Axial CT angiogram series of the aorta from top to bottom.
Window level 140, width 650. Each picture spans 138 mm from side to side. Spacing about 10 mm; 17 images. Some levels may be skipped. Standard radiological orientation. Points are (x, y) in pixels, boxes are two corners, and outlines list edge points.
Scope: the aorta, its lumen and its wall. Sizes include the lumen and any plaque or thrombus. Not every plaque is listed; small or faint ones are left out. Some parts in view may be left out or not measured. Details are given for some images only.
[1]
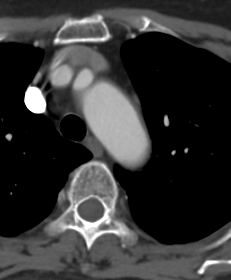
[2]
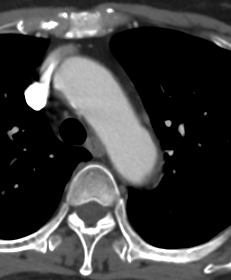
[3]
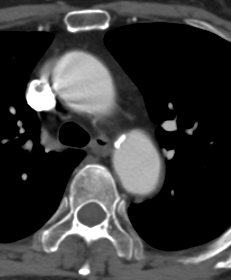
Image 2. Aortic arch outline (70, 58) (86, 59) (102, 67) (118, 85) (140, 127) (148, 133) (155, 149) (155, 158) (151, 168) (138, 181) (126, 178) (116, 168) (105, 144) (85, 116) (78, 114) (56, 91) (55, 75) (63, 63): single lumen, without aneurysm or stenosis, cut lengthwise, about 30 mm wide.
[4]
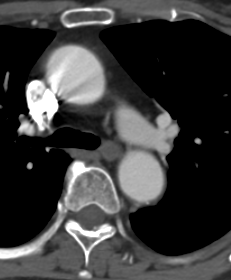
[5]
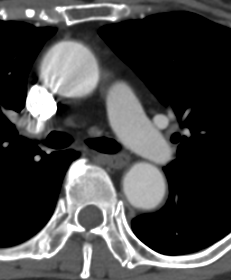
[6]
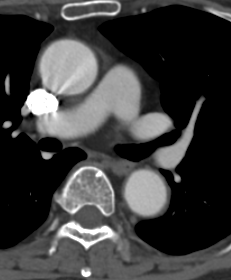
Image 5. Ascending aorta outline (63, 41) (78, 43) (86, 48) (94, 58) (97, 80) (95, 85) (84, 94) (67, 96) (54, 93) (43, 82) (41, 77) (43, 60) (49, 50): not aneurysmal, dissected or narrowed, about 34 mm across. Descending aorta outline (136, 164) (152, 165) (158, 170) (163, 179) (164, 193) (154, 206) (135, 206) (128, 200) (125, 194) (124, 178): not aneurysmal, dissected or narrowed, about 26 mm across.
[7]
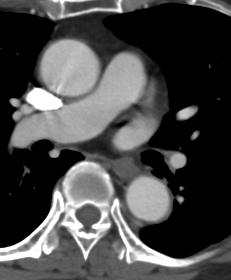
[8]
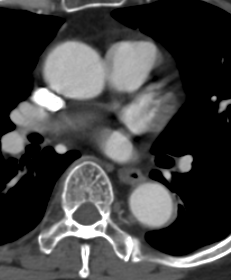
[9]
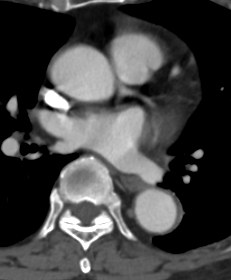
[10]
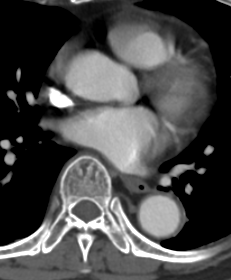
Image 8. Proximal ascending aorta outline (66, 42) (80, 43) (96, 53) (104, 69) (102, 87) (96, 94) (91, 96) (68, 96) (57, 92) (50, 86) (45, 73) (47, 59) (57, 47): slightly wide (borderline), with no dissection or stenosis, measuring 37 by 32 mm. Descending aorta outline (144, 184) (157, 184) (172, 195) (174, 213) (166, 223) (162, 225) (148, 225) (139, 220) (133, 213) (130, 204) (131, 195): not aneurysmal, dissected or narrowed, diameter about 26 mm.
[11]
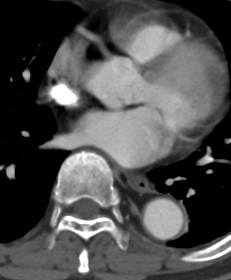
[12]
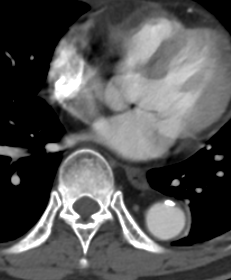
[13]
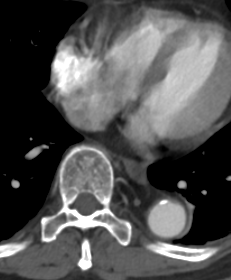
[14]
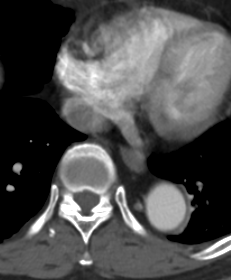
Image 13. Descending aorta outline (163, 198) (177, 198) (190, 211) (190, 224) (177, 237) (164, 237) (151, 229) (149, 223) (150, 213) (153, 207): not aneurysmal, dissected or narrowed, measuring 25 by 24 mm. Patent lumen: (167, 220). Non-calcified plaque or thrombus: (187, 212), along the left wall. Calcified plaque: (163, 202), along the anterior wall.
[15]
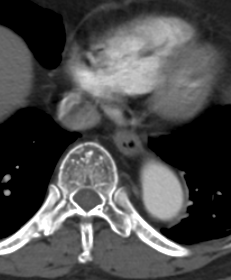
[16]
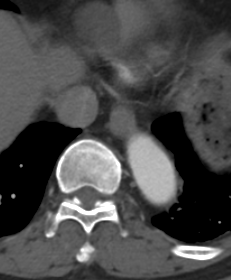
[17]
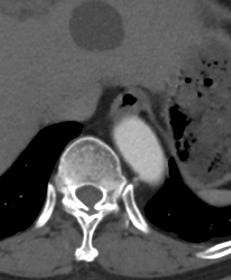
Image 15. Descending aorta outline (148, 165) (164, 167) (184, 189) (185, 205) (183, 210) (172, 218) (160, 218) (147, 208) (143, 198) (143, 171): no aneurysm, dissection or stenosis, short axis about 24 mm (oblique cut).
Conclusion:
Borderline calibre of the ascending aorta, seen from images 4 to 8. No dissection or stenosis on these images. Atherosclerosis, with calcified and non-calcified wall material.